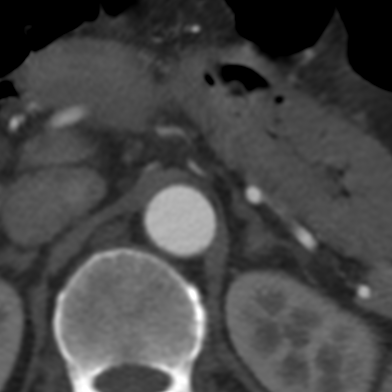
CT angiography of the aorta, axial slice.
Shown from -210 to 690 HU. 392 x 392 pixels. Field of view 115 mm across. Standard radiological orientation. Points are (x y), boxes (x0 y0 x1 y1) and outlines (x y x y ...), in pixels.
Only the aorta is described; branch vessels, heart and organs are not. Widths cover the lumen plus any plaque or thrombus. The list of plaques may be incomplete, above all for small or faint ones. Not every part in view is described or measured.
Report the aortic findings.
Aorta (145 186 215 255): no aneurysm, dissection or stenosis, about 21 mm across. Contrast-filled lumen: about 410 HU.